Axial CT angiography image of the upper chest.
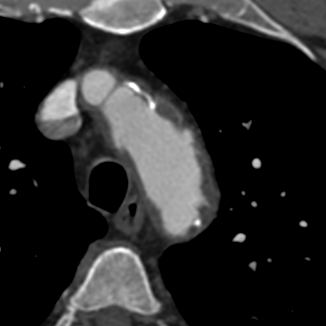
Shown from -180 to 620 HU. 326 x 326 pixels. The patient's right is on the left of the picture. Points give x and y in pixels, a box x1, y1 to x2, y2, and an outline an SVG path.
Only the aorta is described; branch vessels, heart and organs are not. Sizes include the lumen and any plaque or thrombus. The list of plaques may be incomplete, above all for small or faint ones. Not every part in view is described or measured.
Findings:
Aortic arch outline M91 71H105L116 80H135L141 89L168 99L179 115L193 126V134L209 156L216 175V210L212 223L202 233L178 240L156 231L148 221L144 199L116 150L114 127L107 113L89 102L84 95L86 76Z: no aneurysm, dissection or stenosis. Lumen: outline M91 71L113 79L110 94L128 89L178 133L189 132L202 201L195 208L199 218L181 233L164 226L137 162L124 144L116 145L104 110L107 99L96 104L86 99Z. Non-calcified plaque or thrombus: outline M121 145L126 147L136 162L147 196L161 209L166 233L156 230L148 221L137 182L116 150Z; outline M158 96L177 110V118L183 119L189 130L179 132L170 121L157 113Z; outline M193 138L209 156L216 175V210L208 227L203 226L197 210L203 198L199 189L201 170L191 144Z. Calcified plaque: (x=132, y=85); (x=152, y=105); (x=197, y=222).
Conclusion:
No aneurysm, dissection or stenosis here. Atherosclerosis, with calcified plaque and non-calcified plaque or thrombus.